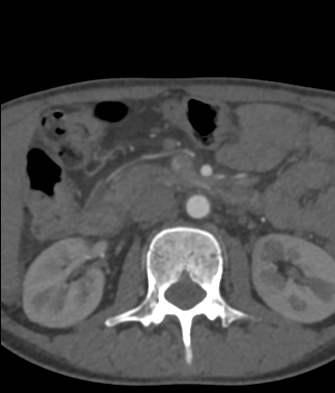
Transverse CT angiography image through the abdomen.
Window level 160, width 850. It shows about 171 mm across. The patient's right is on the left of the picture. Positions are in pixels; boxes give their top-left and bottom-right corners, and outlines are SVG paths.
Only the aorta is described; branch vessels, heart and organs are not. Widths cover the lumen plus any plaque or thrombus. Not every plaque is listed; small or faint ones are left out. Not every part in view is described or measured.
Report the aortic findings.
Abdominal aorta x1=187 y1=195 x2=209 y2=216: normal, measuring 12 by 11 mm. Contrast-filled lumen: near 310 HU.